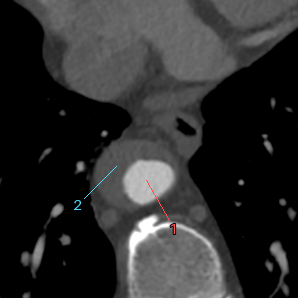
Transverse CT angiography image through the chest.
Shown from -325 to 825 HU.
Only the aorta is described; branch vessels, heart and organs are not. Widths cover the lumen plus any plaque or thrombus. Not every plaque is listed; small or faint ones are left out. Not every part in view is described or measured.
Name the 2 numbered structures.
1. True lumen of the descending thoracic aorta.
2. False lumen of the descending thoracic aorta.
Dissection of the descending thoracic aorta.